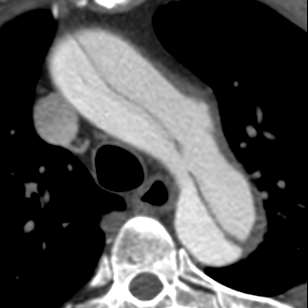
CT angiography of the upper chest, axial slice.
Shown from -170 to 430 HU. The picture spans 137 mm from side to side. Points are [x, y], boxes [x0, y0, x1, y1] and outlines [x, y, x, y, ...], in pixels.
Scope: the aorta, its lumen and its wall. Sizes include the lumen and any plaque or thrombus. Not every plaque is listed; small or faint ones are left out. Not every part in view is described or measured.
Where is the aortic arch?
Outline [83, 30, 102, 30, 119, 37, 163, 75, 178, 76, 203, 88, 215, 99, 231, 164, 247, 181, 262, 211, 259, 234, 236, 260, 225, 264, 196, 260, 176, 235, 178, 193, 169, 169, 148, 152, 108, 134, 68, 109, 51, 75, 50, 58, 60, 40].
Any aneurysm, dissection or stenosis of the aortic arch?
Dissected, with a true and a false lumen.
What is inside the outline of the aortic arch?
True lumen: outline [83, 30, 102, 30, 124, 40, 180, 93, 207, 105, 216, 146, 225, 160, 245, 178, 253, 199, 256, 218, 245, 239, 239, 240, 228, 234, 205, 210, 202, 205, 204, 198, 184, 160, 180, 139, 153, 110, 144, 104, 136, 103, 111, 82, 75, 39, 74, 34], near 290 HU. False lumen: outline [67, 35, 124, 96, 153, 111, 174, 132, 201, 205, 225, 237, 241, 248, 236, 260, 196, 260, 176, 235, 180, 189, 169, 169, 68, 109, 50, 69, 53, 49], near 320 HU. Non-calcified wall material: [192, 90]; [257, 227].
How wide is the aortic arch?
Seen along its length, about 38 mm in width.